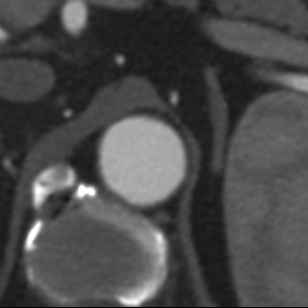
Transverse CT angiogram image through the aorta.
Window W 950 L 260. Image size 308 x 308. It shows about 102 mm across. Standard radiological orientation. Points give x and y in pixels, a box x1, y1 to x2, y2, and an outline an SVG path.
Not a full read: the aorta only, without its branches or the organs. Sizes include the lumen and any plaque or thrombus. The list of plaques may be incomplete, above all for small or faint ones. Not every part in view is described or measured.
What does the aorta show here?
Aorta: x1=102 y1=120 x2=184 y2=204
- finding: not aneurysmal, dissected or narrowed
- size: diameter about 28 mm
- patent lumen: about 420 HU